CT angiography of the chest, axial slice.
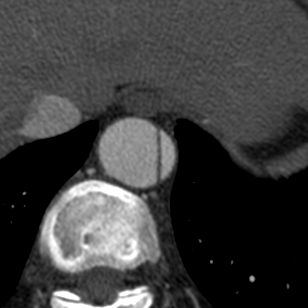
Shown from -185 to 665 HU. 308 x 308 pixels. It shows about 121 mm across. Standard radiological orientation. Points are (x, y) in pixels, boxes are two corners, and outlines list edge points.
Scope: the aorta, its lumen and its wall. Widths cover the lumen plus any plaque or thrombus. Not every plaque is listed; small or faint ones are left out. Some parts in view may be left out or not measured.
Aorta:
Descending aorta (101, 119)-(173, 186): dissection, with two lumens, measuring 30 by 26 mm. True lumen: outline (161, 132) (173, 144) (173, 163) (164, 176), on the left side. False lumen: (129, 150), near 300 HU.
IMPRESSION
Dissection of the descending aorta.